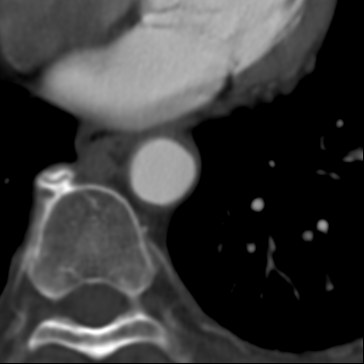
CT angiography of the chest, axial slice.
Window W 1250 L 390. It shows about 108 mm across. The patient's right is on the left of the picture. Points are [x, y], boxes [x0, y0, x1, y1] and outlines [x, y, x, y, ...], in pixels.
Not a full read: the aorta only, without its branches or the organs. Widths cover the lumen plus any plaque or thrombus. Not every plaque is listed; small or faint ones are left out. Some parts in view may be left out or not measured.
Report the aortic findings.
Descending aorta [129, 138, 195, 204]: no aneurysm, dissection or stenosis, diameter about 20 mm.